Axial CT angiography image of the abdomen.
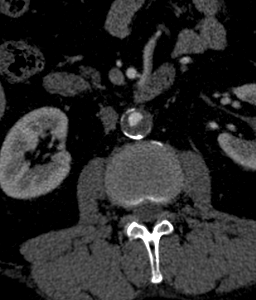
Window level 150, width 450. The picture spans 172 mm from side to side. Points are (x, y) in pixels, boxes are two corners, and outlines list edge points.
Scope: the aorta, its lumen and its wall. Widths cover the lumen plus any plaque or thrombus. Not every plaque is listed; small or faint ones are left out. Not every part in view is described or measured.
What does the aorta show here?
[{"segment": "abdominal aorta", "location": "(121, 109)-(150, 139)", "finding": "narrowed lumen (stenosis)", "size": "21 x 20 mm", "contrast-filled lumen": "(135, 117), on the anterior side, 15% of the cross-section", "non-calcified wall material": "outline (135, 109) (144, 111) (150, 120) (149, 127) (142, 134) (130, 134) (124, 129) (122, 124) (125, 114) (129, 115) (128, 121) (131, 126) (135, 125) (142, 118)", "wall calcification": "(138, 137), along the posterior wall"}]